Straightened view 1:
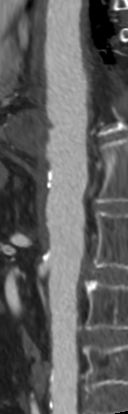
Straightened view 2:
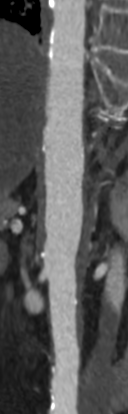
CT angiogram: the aorta straightened along its center line, two perpendicular views.
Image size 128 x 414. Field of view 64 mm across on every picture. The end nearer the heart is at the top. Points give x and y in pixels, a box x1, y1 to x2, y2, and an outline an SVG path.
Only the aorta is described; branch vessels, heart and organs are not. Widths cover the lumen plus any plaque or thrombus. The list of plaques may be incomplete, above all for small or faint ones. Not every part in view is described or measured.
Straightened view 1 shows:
Aorta from the descending thoracic part to the abdominal part x1=36 y1=0 x2=91 y2=413: no aneurysm, dissection or stenosis, up to about 24 mm wide on this picture. Non-calcified wall material: outline M44 150L45 158L49 162L48 170L45 172L48 179L45 188L48 194L47 197L42 198L36 183L40 180L38 166L43 163L38 156Z; outline M44 110L52 124L47 130L48 139L46 141L42 140L40 132L44 126L39 123L43 116L41 112Z; outline M82 0L88 2L85 9L87 12L84 15L86 27L83 37L89 47L87 49L90 54L87 62L89 78L82 66L83 57L80 47L79 22Z. Calcified plaque: (x=45, y=257); (x=50, y=175); (x=51, y=405); (x=52, y=378).
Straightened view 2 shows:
Aorta from the descending thoracic part to the abdominal part x1=33 y1=0 x2=89 y2=413: no aneurysm, dissection or stenosis, up to about 22 mm wide on this picture. Non-calcified wall material: (x=48, y=14); (x=80, y=254). Calcified plaque: (x=43, y=254); (x=51, y=54); (x=52, y=405).
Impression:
No aneurysm, dissection or stenosis here. Atherosclerosis, with calcified plaque and non-calcified plaque or thrombus.